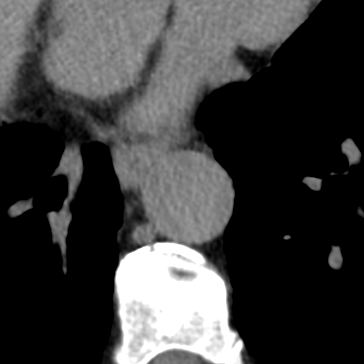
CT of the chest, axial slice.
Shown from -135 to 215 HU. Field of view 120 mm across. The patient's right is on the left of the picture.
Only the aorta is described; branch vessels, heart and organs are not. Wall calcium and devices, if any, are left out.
Aortic parts shown: descending aorta.
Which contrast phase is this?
This is an unenhanced scan. Attenuation in the aorta is near 40 HU.
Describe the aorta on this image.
No significant aortic disease.